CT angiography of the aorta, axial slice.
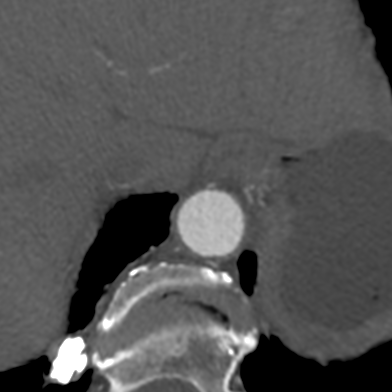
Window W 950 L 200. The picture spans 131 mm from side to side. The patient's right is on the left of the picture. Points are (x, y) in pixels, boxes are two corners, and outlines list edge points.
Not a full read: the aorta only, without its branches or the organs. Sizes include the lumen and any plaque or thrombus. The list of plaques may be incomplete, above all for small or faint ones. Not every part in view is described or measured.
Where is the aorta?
Outline (201, 192) (225, 194) (239, 208) (239, 239) (235, 247) (223, 255) (203, 255) (180, 234) (178, 215) (182, 207).
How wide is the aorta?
Measuring 22 by 21 mm.
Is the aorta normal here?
Single lumen, without aneurysm or stenosis.
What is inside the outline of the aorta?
Lumen: near 400 HU.